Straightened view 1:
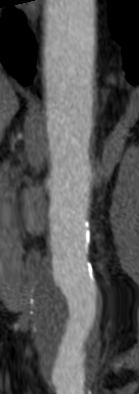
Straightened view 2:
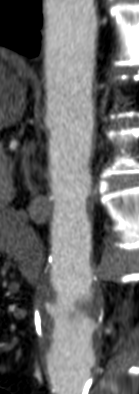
Straightened (curved planar) CT angiography reformats of the aorta in two planes at right angles.
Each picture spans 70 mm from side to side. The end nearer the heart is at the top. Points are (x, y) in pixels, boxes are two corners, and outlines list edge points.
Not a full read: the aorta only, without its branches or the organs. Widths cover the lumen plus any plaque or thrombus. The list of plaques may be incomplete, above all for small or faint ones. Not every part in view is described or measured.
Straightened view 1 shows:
Aorta from the descending thoracic part to the abdominal part (44, 0)-(95, 261): single lumen, without aneurysm or stenosis, greatest width here about 25 mm. Calcified plaque: (86, 224); (87, 235).
Abdominal aorta (28, 244)-(102, 393): aneurysmal, greatest width here about 35 mm. Lumen: (80, 295). Non-calcified wall material: outline (49, 272) (54, 284) (65, 298) (68, 312) (50, 374) (52, 385) (56, 387) (55, 391) (40, 372) (42, 366) (36, 354) (38, 346) (35, 344) (33, 332) (37, 324) (30, 318) (34, 309) (31, 307) (34, 303) (33, 288); outline (98, 291) (101, 293) (102, 301) (98, 343) (102, 351) (98, 355) (98, 361) (95, 362) (96, 371) (91, 377) (92, 381) (87, 383) (90, 389) (85, 390) (83, 385) (86, 372) (84, 365) (86, 352) (84, 349) (96, 318). Calcified plaque: (86, 244); (90, 269).
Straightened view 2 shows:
Aorta from the descending thoracic part to the abdominal part (44, 0)-(98, 260): single lumen, without aneurysm or stenosis, up to about 26 mm wide on this picture.
Abdominal aorta (33, 245)-(105, 393): aneurysmal, up to about 34 mm wide on this picture. Lumen: (71, 344). Non-calcified wall material: (44, 292); (92, 308). Calcified plaque: (37, 321); (50, 259); (85, 391).
Summary:
Aneurysm of the abdominal aorta. Calcified and non-calcified wall material.